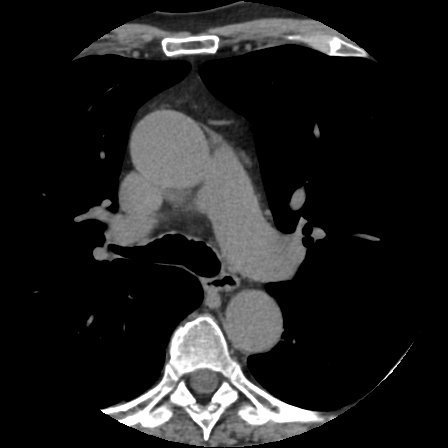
Axial CT image of the chest.
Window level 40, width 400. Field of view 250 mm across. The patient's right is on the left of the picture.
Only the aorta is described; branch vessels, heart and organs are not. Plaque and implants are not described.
In view: ascending aorta and descending thoracic aorta.
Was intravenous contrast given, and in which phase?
No intravenous contrast. Attenuation in the aorta is near 50 HU.
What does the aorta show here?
No aortic aneurysm.